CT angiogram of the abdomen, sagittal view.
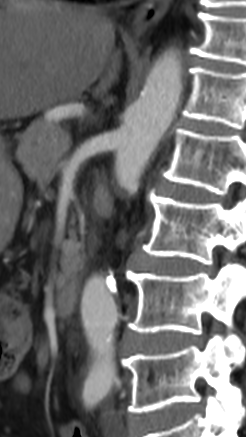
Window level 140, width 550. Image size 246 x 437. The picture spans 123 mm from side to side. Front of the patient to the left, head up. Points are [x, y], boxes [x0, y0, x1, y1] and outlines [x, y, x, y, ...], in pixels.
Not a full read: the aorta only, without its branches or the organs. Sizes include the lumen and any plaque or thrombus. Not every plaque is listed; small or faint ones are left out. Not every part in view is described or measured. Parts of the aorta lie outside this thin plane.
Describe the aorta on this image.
Aorta from the diaphragm to the abdominal part outline [165, 58, 173, 58, 178, 62, 176, 65, 179, 69, 179, 94, 175, 107, 168, 125, 161, 132, 144, 160, 136, 179, 121, 182, 117, 170, 118, 135, 126, 123, 127, 110, 143, 95, 142, 89, 150, 74]: not aneurysmal, dissected or narrowed, up to about 20 mm wide on this picture.
Abdominal aorta outline [106, 275, 111, 275, 108, 277, 114, 281, 112, 301, 116, 310, 116, 322, 112, 329, 112, 339, 109, 342, 111, 347, 108, 350, 113, 380, 110, 383, 89, 383, 87, 379, 99, 360, 97, 357, 99, 352, 93, 347, 84, 325, 83, 297, 92, 279, 102, 279]: no aneurysm, dissection or stenosis, up to about 16 mm wide on this picture. Calcified plaque: [111, 282].